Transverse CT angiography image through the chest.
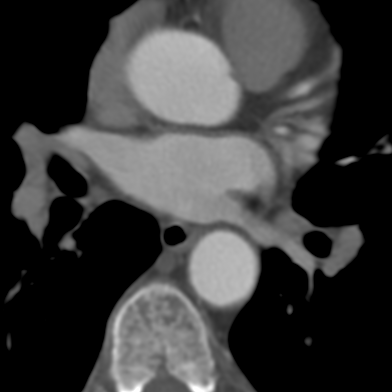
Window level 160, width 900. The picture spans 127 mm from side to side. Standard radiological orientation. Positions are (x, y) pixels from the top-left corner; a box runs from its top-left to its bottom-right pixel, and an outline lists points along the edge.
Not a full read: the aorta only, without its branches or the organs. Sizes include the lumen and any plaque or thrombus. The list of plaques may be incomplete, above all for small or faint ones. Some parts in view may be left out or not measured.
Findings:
Proximal ascending aorta (128, 30)-(239, 124): single lumen, without aneurysm or stenosis, short axis about 29 mm (oblique cut).
Descending aorta (190, 231)-(255, 304): no aneurysm, dissection or stenosis, diameter about 23 mm. Patent lumen: near 350 HU.
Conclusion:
No aneurysm, dissection or stenosis here.